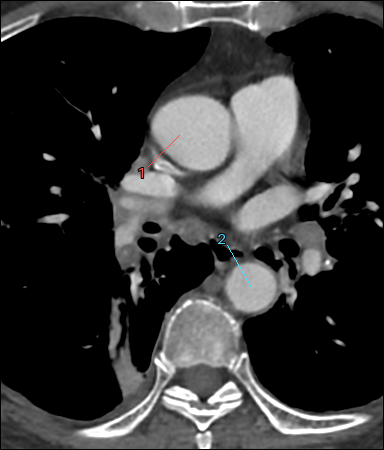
Axial CT angiography image of the chest.
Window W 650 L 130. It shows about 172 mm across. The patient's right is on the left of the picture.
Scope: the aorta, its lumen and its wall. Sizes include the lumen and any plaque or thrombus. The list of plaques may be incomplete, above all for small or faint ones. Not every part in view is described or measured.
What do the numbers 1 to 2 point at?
1. Contrast-filled lumen of the proximal ascending aorta.
2. Contrast-filled lumen of the descending aorta.
No aneurysm, dissection or stenosis here.